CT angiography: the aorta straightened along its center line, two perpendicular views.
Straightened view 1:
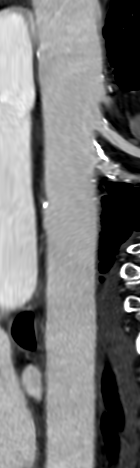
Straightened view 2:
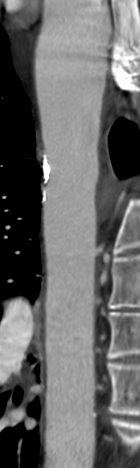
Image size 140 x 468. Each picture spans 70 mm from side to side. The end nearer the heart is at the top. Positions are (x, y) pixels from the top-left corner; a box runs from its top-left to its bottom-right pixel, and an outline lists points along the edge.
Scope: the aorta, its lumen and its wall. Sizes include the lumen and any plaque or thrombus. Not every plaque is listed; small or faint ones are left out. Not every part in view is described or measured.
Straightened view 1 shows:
Aorta from the ascending part to the descending thoracic part (33, 0)-(108, 467): no aneurysm, dissection or stenosis, up to about 31 mm wide on this picture. Wall calcification: (45, 205); (100, 151).
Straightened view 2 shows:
Aorta from the ascending part to the descending thoracic part (35, 0)-(110, 467): borderline calibre in the ascending part; not dissected or narrowed, greatest width here about 35 mm. Wall calcification: (44, 198); (45, 167).
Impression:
Borderline calibre of the proximal ascending aorta. Atherosclerosis, with aortic wall calcification.